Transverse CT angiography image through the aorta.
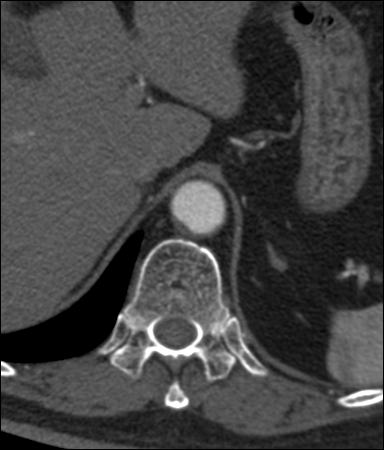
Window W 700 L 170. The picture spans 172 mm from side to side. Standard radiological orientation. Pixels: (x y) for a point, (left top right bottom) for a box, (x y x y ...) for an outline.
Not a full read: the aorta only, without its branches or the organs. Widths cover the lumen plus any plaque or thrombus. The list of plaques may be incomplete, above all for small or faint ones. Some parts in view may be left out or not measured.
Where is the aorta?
(173 183 221 236).
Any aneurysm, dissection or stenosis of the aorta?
Single lumen, without aneurysm or stenosis.
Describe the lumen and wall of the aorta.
Contrast-filled lumen: about 280 HU. Non-calcified plaque or thrombus: (182 225), on the right posterior side, about 60 HU.
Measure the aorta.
Diameter about 23 mm.